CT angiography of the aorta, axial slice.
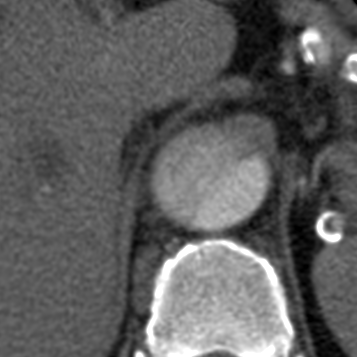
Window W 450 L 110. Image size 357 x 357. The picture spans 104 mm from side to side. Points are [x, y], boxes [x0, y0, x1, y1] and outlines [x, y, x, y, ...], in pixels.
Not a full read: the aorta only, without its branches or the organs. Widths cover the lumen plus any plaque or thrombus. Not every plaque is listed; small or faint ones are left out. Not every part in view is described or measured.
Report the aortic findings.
Aorta [154, 126, 263, 233]: dissected, with a true and a false lumen, 32 x 32 mm. True lumen: outline [254, 158, 263, 165, 259, 203, 235, 222, 217, 228, 196, 226, 195, 212, 205, 198, 207, 186, 223, 173, 229, 176, 230, 165], on the left posterior side, about 180 HU. False lumen: [190, 165], on the right anterior side, about 120 HU. Non-calcified plaque or thrombus: [250, 154], on the left anterior side.